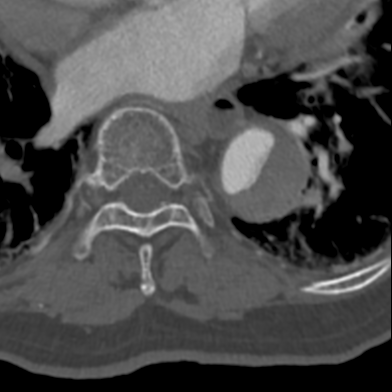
CT angiogram of the chest, axial slice.
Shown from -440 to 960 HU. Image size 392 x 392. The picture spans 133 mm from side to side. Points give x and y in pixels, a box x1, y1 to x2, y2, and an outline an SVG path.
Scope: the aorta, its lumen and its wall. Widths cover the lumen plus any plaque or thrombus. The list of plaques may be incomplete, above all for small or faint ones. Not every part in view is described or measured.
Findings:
Descending thoracic aorta x1=220 y1=124 x2=310 y2=218: dissection, with two lumens, measuring 32 by 29 mm. True lumen: outline M252 126L261 128L264 136L271 134L274 145L256 180L237 194H228L220 178L224 152L240 132Z, on the right anterior side. False lumen: outline M268 124L280 126L292 138L296 144L294 153L308 158L310 172L282 212L248 218L232 204L230 197L248 189L259 177L275 145Z, along the left posterior wall, about 110 HU.
Conclusion:
Dissection of the descending thoracic aorta.